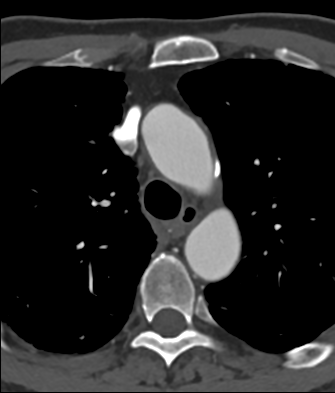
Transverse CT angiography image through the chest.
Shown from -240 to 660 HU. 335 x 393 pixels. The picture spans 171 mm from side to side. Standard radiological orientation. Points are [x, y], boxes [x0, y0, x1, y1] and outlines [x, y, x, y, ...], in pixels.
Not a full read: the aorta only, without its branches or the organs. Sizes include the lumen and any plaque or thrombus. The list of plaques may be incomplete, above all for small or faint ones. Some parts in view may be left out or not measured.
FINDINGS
Ascending aorta outline [160, 105, 172, 105, 190, 118, 205, 135, 209, 155, 218, 160, 219, 175, 204, 192, 198, 192, 191, 186, 165, 176, 153, 161, 145, 144, 143, 120, 152, 109]: single lumen, without aneurysm or stenosis, seen along its length, about 29 mm in width. Contrast-filled lumen: about 380 HU. Calcified plaque: [217, 171].
Descending thoracic aorta outline [217, 210, 226, 210, 231, 215, 236, 227, 239, 249, 235, 261, 226, 274, 219, 278, 207, 279, 198, 274, 190, 265, 186, 256, 186, 242, 190, 233, 209, 214]: not aneurysmal, dissected or narrowed, short axis about 26 mm (oblique cut). Contrast-filled lumen: near 380 HU.
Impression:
No aneurysm, dissection or stenosis here. Atherosclerosis, with aortic wall calcification.